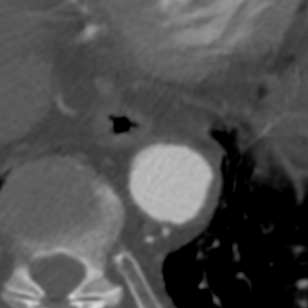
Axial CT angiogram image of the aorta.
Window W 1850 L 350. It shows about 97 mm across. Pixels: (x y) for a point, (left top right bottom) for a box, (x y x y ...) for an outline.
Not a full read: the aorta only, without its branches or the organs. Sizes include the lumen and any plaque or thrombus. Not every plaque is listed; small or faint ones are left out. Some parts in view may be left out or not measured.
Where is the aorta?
(129 142 218 225).
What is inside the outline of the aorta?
Contrast-filled lumen: near 730 HU. Non-calcified plaque or thrombus: (213 195), on the left posterior side, about 30 HU.
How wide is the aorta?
Diameter about 28 mm.
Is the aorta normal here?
No aneurysm, dissection or stenosis.